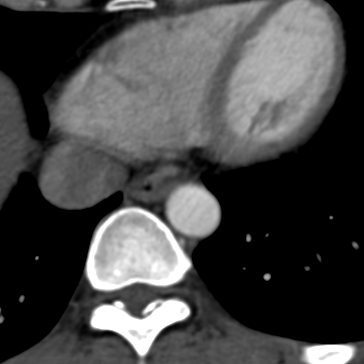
Axial CT angiography image of the chest.
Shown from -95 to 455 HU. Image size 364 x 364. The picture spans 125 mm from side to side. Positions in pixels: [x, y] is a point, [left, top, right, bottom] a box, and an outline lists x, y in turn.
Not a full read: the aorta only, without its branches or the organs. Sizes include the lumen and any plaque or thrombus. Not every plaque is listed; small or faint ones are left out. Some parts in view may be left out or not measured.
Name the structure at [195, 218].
Lumen of the descending aorta.
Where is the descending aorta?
Outline [181, 185, 203, 187, 214, 198, 218, 206, 218, 223, 208, 233, 188, 235, 172, 225, 168, 217, 168, 199].
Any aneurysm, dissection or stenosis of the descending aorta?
Normal.
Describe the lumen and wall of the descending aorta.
Lumen: near 300 HU.
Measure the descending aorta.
About 18 mm across.